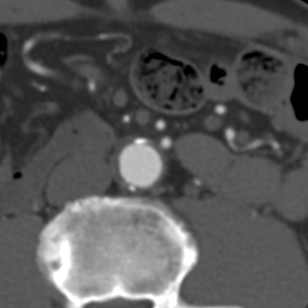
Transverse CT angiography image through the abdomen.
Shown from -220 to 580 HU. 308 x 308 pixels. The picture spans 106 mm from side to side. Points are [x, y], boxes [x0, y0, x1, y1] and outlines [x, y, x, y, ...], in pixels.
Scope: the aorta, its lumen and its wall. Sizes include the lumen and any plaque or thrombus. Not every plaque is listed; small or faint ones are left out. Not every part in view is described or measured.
Aorta:
Abdominal aorta outline [135, 140, 144, 140, 160, 158, 160, 173, 149, 186, 130, 186, 120, 174, 118, 157]: no aneurysm, dissection or stenosis, diameter about 16 mm. Calcified plaque: [139, 141], along the anterior wall.
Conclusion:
No aneurysm, dissection or stenosis here. Atherosclerosis, with aortic wall calcification.